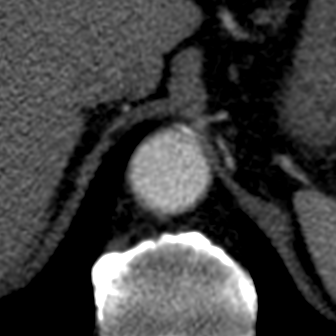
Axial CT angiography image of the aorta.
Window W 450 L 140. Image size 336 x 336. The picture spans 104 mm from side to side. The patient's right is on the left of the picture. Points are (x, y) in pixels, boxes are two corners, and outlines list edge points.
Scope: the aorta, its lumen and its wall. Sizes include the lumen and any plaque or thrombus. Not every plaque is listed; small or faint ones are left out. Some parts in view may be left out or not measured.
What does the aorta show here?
Aorta (133, 129)-(207, 211): single lumen, without aneurysm or stenosis, measuring 24 by 23 mm.